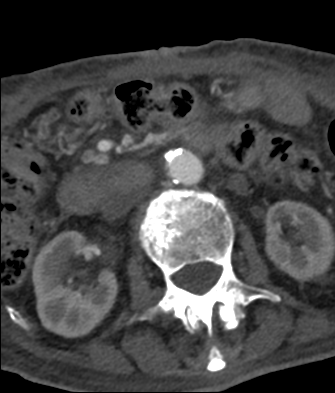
Axial CT angiography image of the abdomen.
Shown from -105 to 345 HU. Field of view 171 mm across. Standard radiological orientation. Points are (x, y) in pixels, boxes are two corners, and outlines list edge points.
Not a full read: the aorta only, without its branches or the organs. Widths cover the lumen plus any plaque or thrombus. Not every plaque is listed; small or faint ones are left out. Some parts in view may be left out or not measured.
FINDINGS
Abdominal aorta (166, 148)-(201, 184): single lumen, without aneurysm or stenosis, about 16 mm wide, cut at a slant. Patent lumen: near 210 HU. Wall calcification: (175, 181), along the right posterior wall; (179, 151), on the right anterior side.
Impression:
No aneurysm, dissection or stenosis here. Atherosclerosis, with aortic wall calcification.